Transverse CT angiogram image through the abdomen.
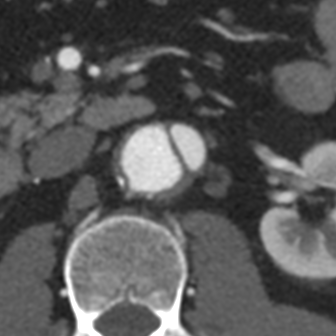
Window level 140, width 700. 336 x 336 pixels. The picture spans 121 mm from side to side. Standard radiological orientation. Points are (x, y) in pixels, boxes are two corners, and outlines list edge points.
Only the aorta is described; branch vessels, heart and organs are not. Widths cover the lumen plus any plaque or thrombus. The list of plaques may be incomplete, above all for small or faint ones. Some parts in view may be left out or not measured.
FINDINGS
Abdominal aorta (121, 125)-(205, 193): dissection, measuring 32 by 24 mm. True lumen: outline (172, 125) (190, 127) (202, 138) (205, 157) (198, 170) (190, 170) (186, 166) (169, 138), on the left side. False lumen: outline (145, 125) (164, 127) (183, 170) (181, 178) (160, 193) (130, 191) (121, 167) (122, 146) (139, 127), on the right side, near 390 HU.
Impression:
Dissection of the abdominal aorta.